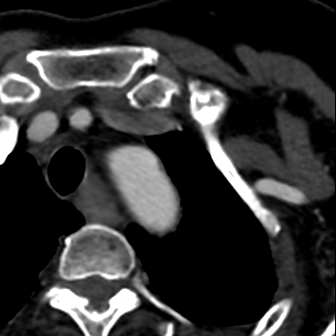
Axial CT angiography image of the upper chest.
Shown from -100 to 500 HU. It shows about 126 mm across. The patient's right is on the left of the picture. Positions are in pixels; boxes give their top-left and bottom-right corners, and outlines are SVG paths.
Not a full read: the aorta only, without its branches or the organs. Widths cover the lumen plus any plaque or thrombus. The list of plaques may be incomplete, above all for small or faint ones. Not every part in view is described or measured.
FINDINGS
Aortic arch outline M141 154H151L156 159V165L167 179L174 197L172 221L163 228L145 224L140 219L116 179V172Z: no aneurysm, dissection or stenosis, short axis about 18 mm (oblique cut). Patent lumen: near 300 HU.
Conclusion:
No aneurysm, dissection or stenosis here.